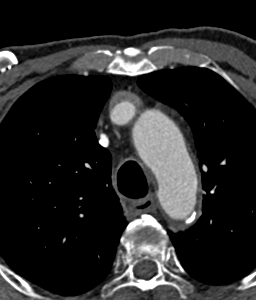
Axial CT angiography image of the upper chest.
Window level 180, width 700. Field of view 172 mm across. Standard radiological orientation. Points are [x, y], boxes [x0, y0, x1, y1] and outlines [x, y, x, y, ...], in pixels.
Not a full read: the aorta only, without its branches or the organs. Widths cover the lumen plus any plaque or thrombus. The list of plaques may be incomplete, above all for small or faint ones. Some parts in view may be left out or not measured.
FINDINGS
Aortic arch outline [150, 110, 158, 111, 164, 115, 174, 124, 181, 134, 198, 185, 198, 190, 195, 193, 195, 202, 191, 208, 194, 213, 194, 219, 192, 221, 187, 221, 184, 218, 172, 217, 163, 208, 158, 196, 159, 183, 156, 175, 142, 159, 135, 145, 133, 128, 141, 115]: no aneurysm, dissection or stenosis, seen along its length, about 31 mm in width. Wall calcification: [191, 219].
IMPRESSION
In the parts described, no aneurysm, dissection or stenosis here. Atherosclerosis, with calcified plaque.